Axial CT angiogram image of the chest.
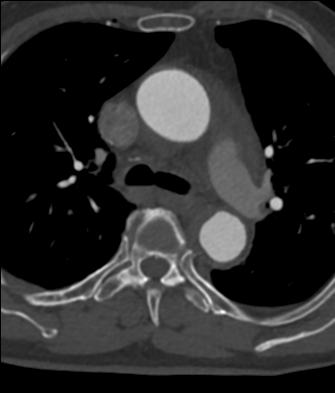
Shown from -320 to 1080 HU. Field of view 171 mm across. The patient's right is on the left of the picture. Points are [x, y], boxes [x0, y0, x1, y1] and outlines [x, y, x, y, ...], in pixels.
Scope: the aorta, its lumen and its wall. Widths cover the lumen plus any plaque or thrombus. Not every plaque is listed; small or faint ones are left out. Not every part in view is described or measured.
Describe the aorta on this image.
Ascending aorta outline [166, 69, 178, 69, 187, 73, 201, 85, 206, 93, 209, 101, 209, 120, 205, 130, 196, 139, 173, 140, 164, 137, 154, 131, 139, 112, 136, 96, 140, 85, 147, 77]: slightly wide (borderline), with no dissection or stenosis, about 37 mm across. Lumen: near 640 HU.
Descending aorta outline [210, 204, 221, 204, 228, 207, 247, 223, 249, 232, 247, 253, 236, 264, 212, 265, 194, 248, 190, 236, 191, 222, 203, 207]: mildly dilated, 34 x 29 mm. Lumen: outline [220, 211, 237, 217, 243, 224, 245, 233, 243, 248, 235, 257, 227, 261, 215, 260, 207, 253, 199, 240, 203, 224]. Non-calcified wall material: [203, 216], around most of the circumference.